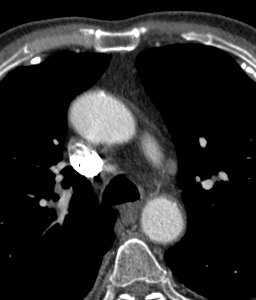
Axial CT angiography image of the chest.
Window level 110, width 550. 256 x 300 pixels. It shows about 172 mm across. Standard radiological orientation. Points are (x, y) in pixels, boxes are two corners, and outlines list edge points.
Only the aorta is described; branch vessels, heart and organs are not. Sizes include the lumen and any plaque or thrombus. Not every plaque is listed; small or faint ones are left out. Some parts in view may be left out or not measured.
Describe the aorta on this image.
[{"segment": "ascending aorta", "location": "(71, 92)-(133, 143)", "finding": "single lumen, without aneurysm or stenosis", "size": "short axis about 33 mm (oblique cut)", "wall calcification": "(102, 94), on the anterior side"},
{"segment": "descending thoracic aorta", "location": "(142, 198)-(185, 241)", "finding": "not aneurysmal, dissected or narrowed", "size": "diameter about 30 mm"}]